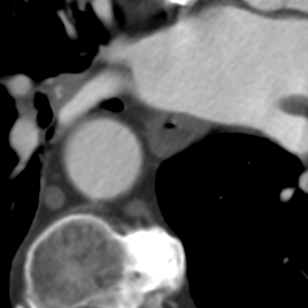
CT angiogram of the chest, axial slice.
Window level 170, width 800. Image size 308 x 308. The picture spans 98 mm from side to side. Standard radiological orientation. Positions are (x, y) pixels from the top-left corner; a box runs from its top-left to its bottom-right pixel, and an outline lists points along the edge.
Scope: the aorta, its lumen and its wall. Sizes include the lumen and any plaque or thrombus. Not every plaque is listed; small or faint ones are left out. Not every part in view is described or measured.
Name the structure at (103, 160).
Contrast-filled lumen of the descending aorta.
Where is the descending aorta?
Outline (104, 120) (114, 120) (134, 135) (141, 161) (132, 182) (123, 191) (110, 198) (90, 198) (72, 180) (65, 165) (65, 149) (75, 135).
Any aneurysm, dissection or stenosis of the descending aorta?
No aneurysm, dissection or stenosis.
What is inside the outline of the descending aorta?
Contrast-filled lumen: about 300 HU.
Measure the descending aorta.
About 24 mm across.